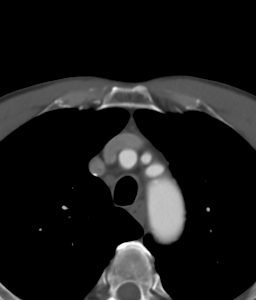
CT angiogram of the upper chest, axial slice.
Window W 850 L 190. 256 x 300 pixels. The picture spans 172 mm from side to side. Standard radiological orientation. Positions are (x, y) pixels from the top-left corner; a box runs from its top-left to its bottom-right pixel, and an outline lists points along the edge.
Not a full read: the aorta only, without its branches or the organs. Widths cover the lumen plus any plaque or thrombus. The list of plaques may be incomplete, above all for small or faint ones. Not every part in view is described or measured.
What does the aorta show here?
Aortic arch: (148, 179)-(182, 239)
- finding: no aneurysm, dissection or stenosis
- size: cut lengthwise, about 22 mm wide
- lumen: near 400 HU